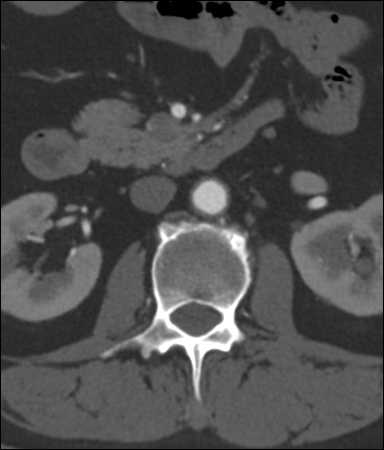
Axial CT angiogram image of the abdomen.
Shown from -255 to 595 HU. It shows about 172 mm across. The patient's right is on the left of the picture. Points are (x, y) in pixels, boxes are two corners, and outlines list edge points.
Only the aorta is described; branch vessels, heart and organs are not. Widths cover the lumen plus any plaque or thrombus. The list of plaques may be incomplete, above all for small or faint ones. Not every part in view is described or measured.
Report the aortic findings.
Abdominal aorta: (194, 180)-(225, 213)
- finding: no aneurysm, dissection or stenosis
- size: measuring 15 by 14 mm
- contrast-filled lumen: about 380 HU